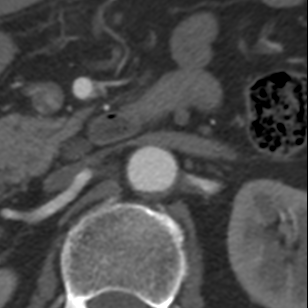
CT angiogram of the aorta, axial slice.
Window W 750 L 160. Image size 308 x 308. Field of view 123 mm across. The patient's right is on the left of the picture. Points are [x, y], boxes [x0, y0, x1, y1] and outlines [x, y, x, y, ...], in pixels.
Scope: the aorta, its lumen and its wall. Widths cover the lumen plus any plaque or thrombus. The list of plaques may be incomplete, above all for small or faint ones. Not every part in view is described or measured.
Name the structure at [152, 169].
Lumen of the aorta.
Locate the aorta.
Outline [146, 148, 164, 151, 175, 165, 175, 175, 163, 189, 139, 189, 130, 180, 130, 160].
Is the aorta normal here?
No aneurysm, dissection or stenosis.
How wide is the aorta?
Measuring 19 by 17 mm.
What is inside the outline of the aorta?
Lumen: near 290 HU.